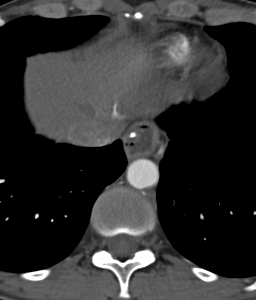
Axial CT angiogram image of the chest.
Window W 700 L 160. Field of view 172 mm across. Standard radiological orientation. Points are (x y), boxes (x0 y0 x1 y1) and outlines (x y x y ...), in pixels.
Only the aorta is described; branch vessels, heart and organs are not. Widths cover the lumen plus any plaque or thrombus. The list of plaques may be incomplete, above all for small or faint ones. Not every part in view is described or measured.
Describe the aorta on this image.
Descending aorta: (128 160 157 187)
- finding: no aneurysm, dissection or stenosis
- size: diameter about 20 mm
- lumen: about 340 HU